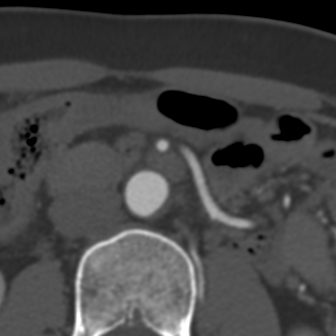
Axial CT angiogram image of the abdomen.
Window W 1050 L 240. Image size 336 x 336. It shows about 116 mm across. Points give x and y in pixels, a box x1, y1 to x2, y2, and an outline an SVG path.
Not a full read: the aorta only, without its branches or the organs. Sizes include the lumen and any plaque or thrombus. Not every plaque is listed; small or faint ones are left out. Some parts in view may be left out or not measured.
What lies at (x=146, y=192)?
Lumen of the abdominal aorta.
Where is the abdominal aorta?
Outline M140 171H153L171 183V205L155 217H140L126 201V185Z.
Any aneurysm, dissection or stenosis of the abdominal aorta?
Not aneurysmal, dissected or narrowed.
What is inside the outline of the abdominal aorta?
Lumen: near 420 HU. Non-calcified wall material: (x=166, y=204), on the left posterior side.
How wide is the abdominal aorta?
Measuring 17 by 16 mm.